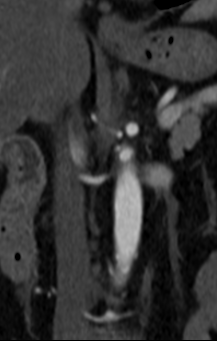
CT angiogram of the abdomen, coronal view.
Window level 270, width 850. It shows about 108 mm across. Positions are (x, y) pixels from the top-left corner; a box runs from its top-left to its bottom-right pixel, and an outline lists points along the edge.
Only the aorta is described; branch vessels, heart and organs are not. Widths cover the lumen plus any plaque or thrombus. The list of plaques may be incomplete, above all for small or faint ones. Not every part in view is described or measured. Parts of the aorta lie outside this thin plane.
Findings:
Abdominal aorta (114, 168)-(141, 272): not aneurysmal, dissected or narrowed, up to about 14 mm wide on this picture.
Summary:
No aneurysm, dissection or stenosis here.